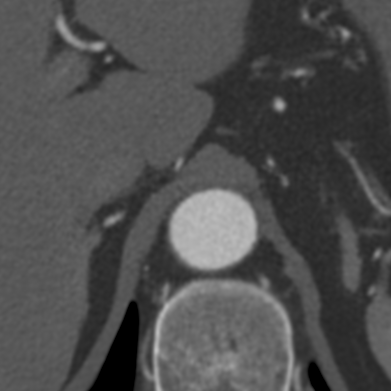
CT angiography of the aorta, axial slice.
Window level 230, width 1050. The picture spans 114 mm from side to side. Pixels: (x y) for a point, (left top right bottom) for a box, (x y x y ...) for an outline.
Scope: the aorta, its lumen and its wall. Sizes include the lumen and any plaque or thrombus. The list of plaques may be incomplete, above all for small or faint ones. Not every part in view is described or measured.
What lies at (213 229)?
Contrast-filled lumen of the aorta.
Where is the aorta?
(170 190 255 267).
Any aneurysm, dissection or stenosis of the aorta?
Not aneurysmal, dissected or narrowed.
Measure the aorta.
Diameter about 24 mm.
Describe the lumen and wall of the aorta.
Contrast-filled lumen: near 440 HU.